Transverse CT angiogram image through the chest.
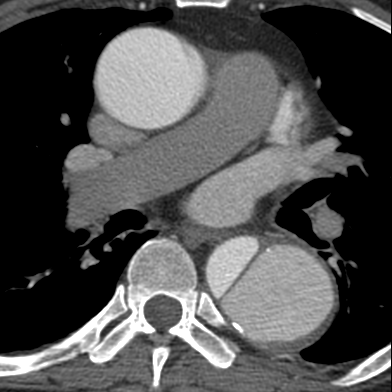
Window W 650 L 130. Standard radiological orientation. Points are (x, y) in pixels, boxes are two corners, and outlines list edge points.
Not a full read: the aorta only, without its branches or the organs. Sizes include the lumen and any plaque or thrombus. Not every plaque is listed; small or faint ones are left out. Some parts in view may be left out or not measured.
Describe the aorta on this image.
Proximal ascending aorta (94, 27)-(208, 130): no dissection or stenosis seen.
Descending aorta (205, 236)-(334, 348): dissection, with two lumens. True lumen: (227, 264), on the right anterior side. False lumen: (284, 294), near 220 HU. Non-calcified plaque or thrombus: outline (322, 322) (325, 322) (325, 325) (311, 339) (301, 344) (288, 348) (275, 348) (261, 343) (261, 340) (292, 342) (307, 335), on the left posterior side, near 60 HU. Wall calcification: (236, 326), along the right posterior wall.